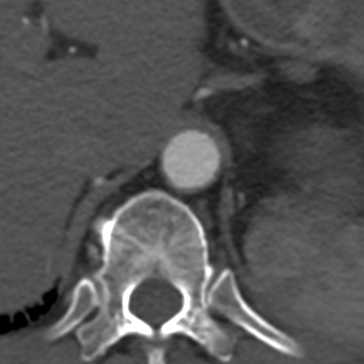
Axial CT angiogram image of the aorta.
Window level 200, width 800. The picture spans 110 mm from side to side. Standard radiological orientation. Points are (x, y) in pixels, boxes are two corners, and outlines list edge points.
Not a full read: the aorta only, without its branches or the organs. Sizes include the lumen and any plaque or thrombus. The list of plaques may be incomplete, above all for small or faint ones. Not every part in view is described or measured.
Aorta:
Aorta (164, 132)-(216, 187): not aneurysmal, dissected or narrowed, about 17 mm across.
Summary:
No aneurysm, dissection or stenosis here.